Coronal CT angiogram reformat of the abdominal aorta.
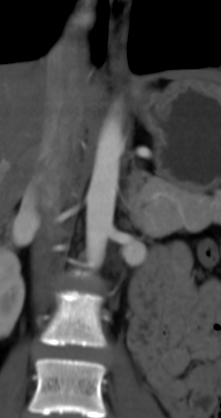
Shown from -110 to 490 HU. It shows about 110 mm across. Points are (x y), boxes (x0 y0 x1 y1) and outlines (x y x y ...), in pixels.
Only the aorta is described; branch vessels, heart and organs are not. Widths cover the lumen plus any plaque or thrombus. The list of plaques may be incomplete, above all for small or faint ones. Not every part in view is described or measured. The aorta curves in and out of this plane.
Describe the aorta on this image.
Abdominal aorta outline (108 123 116 123 122 146 117 158 116 186 112 203 111 224 114 234 105 239 98 262 95 266 91 266 88 250 87 210 89 206 87 196 91 187 101 136): single lumen, without aneurysm or stenosis, up to about 13 mm wide on this picture.